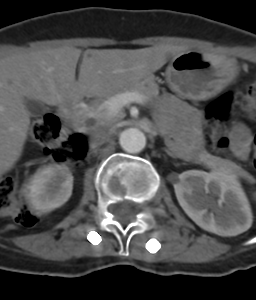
CT angiogram of the abdomen, axial slice.
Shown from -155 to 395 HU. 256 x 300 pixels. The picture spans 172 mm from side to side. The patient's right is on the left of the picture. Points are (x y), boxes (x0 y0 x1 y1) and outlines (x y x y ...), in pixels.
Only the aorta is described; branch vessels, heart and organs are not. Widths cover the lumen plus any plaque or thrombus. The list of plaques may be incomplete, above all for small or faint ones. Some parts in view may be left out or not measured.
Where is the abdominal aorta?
(120 128 144 152).
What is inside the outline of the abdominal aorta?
Lumen: near 230 HU.
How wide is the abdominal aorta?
17 x 16 mm.
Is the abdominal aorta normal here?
Single lumen, without aneurysm or stenosis.